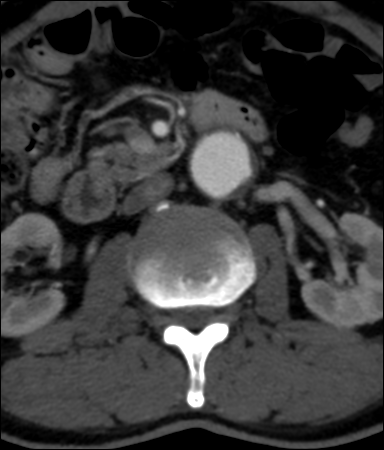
Transverse CT angiography image through the abdomen.
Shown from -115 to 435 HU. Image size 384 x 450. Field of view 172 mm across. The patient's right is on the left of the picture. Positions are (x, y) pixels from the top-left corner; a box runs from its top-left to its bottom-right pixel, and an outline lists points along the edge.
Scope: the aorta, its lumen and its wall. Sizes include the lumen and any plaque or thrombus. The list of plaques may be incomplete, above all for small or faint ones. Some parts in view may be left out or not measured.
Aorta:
Abdominal aorta (191, 131)-(257, 200): aneurysmal, measuring 31 by 30 mm. Patent lumen: outline (213, 134) (238, 134) (245, 144) (248, 155) (249, 175) (229, 192) (220, 196) (211, 195) (198, 185) (192, 171) (192, 159) (198, 144). Non-calcified wall material: outline (248, 146) (252, 147) (257, 158) (255, 181) (251, 188) (239, 197) (222, 200) (224, 195) (251, 174), on the left posterior side, near 30 HU.
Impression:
Aneurysm of the abdominal aorta. Non-calcified plaque or thrombus.